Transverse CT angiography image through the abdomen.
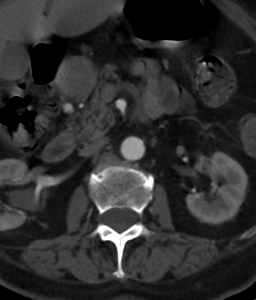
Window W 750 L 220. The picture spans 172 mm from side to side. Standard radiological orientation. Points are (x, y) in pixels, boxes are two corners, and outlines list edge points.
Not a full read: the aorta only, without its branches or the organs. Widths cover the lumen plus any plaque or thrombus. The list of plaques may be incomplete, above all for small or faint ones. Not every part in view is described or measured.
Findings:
Abdominal aorta outline (128, 138) (142, 138) (144, 140) (143, 152) (138, 158) (127, 158) (122, 153) (122, 145): not aneurysmal, dissected or narrowed, measuring 16 by 14 mm.
Impression:
No aneurysm, dissection or stenosis here.